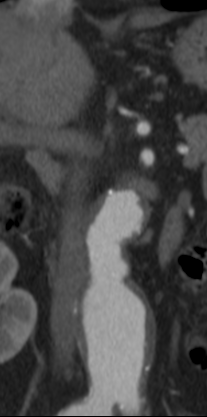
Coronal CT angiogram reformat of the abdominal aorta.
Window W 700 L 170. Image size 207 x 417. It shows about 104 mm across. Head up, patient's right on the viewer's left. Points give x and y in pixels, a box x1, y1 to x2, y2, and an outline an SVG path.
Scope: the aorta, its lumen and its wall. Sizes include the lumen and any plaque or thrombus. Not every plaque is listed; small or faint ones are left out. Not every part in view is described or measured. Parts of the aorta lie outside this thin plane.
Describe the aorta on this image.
Abdominal aorta: x1=72 y1=192 x2=155 y2=400
- finding: aneurysmal dilatation
- size: up to about 39 mm wide on this picture
- lumen: outline M123 192L137 197L136 204L142 213L139 229L132 230L118 242L119 258L125 265L120 282L140 301L144 311L137 399L91 400L94 387L84 324V303L93 282L87 239L109 194Z, about 260 HU
- non-calcified plaque or thrombus: outline M85 247L88 248L92 277L83 303L87 364L82 359L80 341L74 333L77 328L74 321V309L78 306L76 299L84 287L82 261Z; outline M133 231L136 235L125 241L127 246L123 249L124 254L131 261L126 266L120 258L119 242Z; outline M124 275H128L131 284L139 288L147 301L155 329L141 400L137 397V384L144 343L148 341L144 335L145 311L141 301L121 282Z